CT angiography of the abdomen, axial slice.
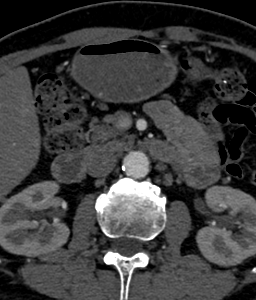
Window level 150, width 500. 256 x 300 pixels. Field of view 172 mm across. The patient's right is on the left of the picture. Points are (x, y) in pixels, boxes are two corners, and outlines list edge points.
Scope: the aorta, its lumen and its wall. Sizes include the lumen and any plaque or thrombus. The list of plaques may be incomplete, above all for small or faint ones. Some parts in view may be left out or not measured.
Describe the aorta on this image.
Abdominal aorta: outline (131, 151) (143, 152) (149, 158) (150, 167) (144, 176) (131, 177) (121, 169) (123, 158)
- finding: no aneurysm, dissection or stenosis
- size: measuring 20 by 18 mm
- lumen: near 230 HU
- wall calcification: (123, 168), on the right side